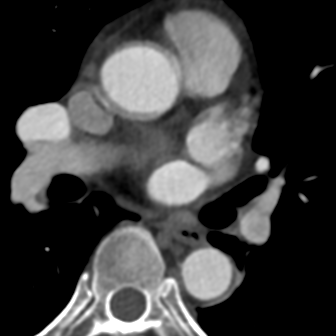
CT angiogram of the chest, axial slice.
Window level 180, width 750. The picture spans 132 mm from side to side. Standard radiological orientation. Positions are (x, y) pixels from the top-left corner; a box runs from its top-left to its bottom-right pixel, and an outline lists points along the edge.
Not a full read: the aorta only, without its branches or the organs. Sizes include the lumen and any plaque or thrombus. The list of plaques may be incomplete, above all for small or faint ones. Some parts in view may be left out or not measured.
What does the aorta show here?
Proximal ascending aorta (102, 45)-(185, 114): no aneurysm, dissection or stenosis, measuring 32 by 28 mm. Contrast-filled lumen: about 390 HU.
Descending thoracic aorta (181, 248)-(231, 298): single lumen, without aneurysm or stenosis, diameter about 20 mm.